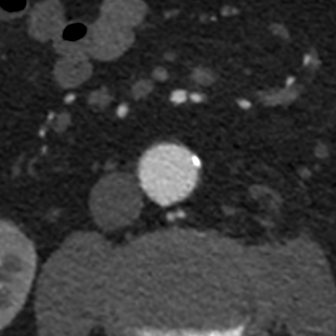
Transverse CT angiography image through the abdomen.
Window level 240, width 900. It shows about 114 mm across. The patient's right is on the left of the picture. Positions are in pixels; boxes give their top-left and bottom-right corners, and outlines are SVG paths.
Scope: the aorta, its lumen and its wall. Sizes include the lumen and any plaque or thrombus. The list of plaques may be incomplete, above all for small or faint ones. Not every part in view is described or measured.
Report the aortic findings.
Abdominal aorta outline M158 145L182 147L200 162V175L192 189L172 205H160L140 185V161Z: not aneurysmal, dissected or narrowed, 21 x 20 mm. Patent lumen: about 410 HU. Wall calcification: (x=196, y=161), on the left anterior side.